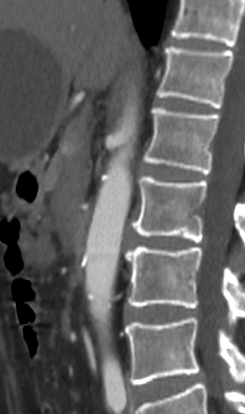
CT angiogram of the abdomen, sagittal view.
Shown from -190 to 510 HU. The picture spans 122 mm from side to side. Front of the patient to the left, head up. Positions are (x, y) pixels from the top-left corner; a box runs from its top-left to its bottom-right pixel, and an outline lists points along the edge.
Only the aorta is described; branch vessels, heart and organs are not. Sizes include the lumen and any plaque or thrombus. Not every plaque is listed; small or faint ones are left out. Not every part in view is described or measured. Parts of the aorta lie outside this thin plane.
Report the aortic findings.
Abdominal aorta outline (123, 149) (130, 149) (131, 153) (124, 164) (130, 186) (127, 209) (110, 284) (108, 301) (111, 305) (105, 315) (96, 315) (91, 305) (80, 304) (88, 294) (87, 284) (83, 282) (87, 279) (83, 257) (104, 183) (102, 176) (108, 173) (110, 164): not aneurysmal, dissected or narrowed, greatest width here about 16 mm. Non-calcified wall material: (86, 302), near 10 HU. Wall calcification: (84, 262); (104, 177).